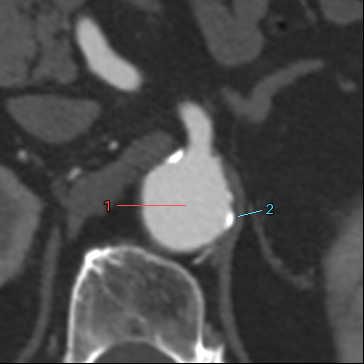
Transverse CT angiography image through the aorta.
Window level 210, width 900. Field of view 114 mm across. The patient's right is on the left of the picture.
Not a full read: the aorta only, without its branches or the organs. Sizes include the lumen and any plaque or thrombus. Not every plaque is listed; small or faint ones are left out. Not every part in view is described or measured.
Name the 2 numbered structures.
1. Contrast-filled lumen of the aorta.
2. Calcified plaque in the aorta.
Mild dilatation of the aorta. Atherosclerosis, with calcified plaque.